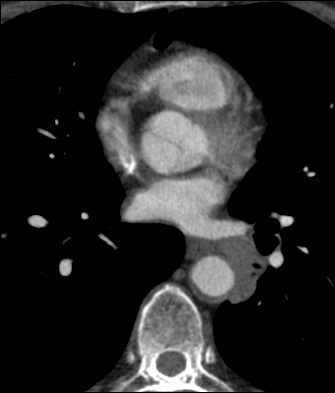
Axial CT angiography image of the chest.
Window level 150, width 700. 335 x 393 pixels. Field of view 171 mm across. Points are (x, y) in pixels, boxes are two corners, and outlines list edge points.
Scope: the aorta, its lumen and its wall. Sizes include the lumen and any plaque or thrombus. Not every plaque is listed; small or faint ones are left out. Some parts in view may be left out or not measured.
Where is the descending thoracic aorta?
(190, 257)-(233, 300).
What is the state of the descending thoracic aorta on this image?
Single lumen, without aneurysm or stenosis.
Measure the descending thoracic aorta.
23 x 22 mm.
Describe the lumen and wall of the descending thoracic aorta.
Contrast-filled lumen: about 270 HU. Non-calcified wall material: outline (191, 281) (203, 293) (210, 296) (222, 295) (223, 298) (219, 300) (202, 298) (190, 286), on the right posterior side.